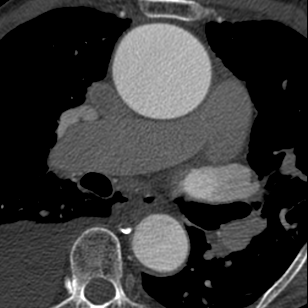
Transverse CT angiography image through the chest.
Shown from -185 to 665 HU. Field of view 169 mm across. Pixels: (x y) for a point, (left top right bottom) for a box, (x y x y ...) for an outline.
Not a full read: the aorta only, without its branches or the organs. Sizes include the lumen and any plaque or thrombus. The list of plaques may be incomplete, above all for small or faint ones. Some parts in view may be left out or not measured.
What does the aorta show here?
Ascending aorta (112 23 210 118): aneurysmal dilatation, about 54 mm across. Lumen: near 390 HU.
Descending thoracic aorta (132 214 187 272): mild dilatation, measuring 33 by 30 mm.